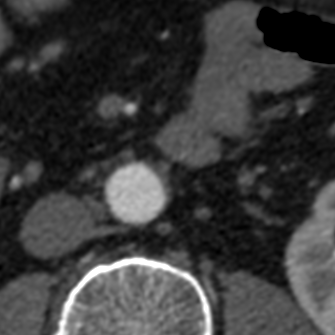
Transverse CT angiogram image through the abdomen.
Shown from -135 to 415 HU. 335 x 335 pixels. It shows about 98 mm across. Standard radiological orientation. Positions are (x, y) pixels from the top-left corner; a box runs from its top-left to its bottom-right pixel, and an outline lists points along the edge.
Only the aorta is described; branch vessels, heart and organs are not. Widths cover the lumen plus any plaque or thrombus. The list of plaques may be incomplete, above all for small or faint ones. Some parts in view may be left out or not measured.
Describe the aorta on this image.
Abdominal aorta (106, 163)-(164, 222): not aneurysmal, dissected or narrowed, about 17 mm across.